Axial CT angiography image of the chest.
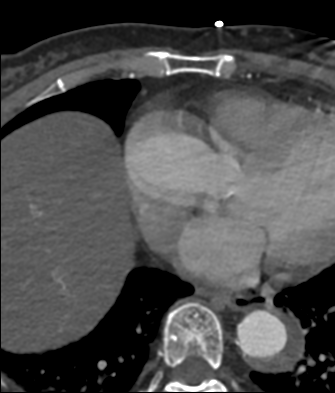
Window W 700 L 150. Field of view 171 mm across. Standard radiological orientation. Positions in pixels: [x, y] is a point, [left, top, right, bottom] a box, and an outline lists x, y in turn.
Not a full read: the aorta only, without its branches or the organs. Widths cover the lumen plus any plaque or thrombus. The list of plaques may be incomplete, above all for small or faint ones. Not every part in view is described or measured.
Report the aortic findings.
[{"segment": "descending aorta", "location": "[233, 309, 303, 370]", "finding": "non-enhancing wall thickening beside the lumen", "size": "36 x 31 mm", "contrast-filled lumen": "outline [259, 310, 274, 316, 285, 329, 285, 343, 273, 354, 251, 355, 245, 353, 238, 344, 240, 341, 238, 325, 249, 314], on the right anterior side, taking 50% of the vessel's area, near 290 HU", "wall thickening": "outline [269, 309, 289, 316, 299, 326, 303, 336, 303, 349, 299, 358, 291, 366, 282, 370, 260, 370, 250, 366, 240, 353, 243, 351, 251, 356, 269, 356, 278, 352, 286, 343, 286, 329, 274, 315, 268, 312], along the left posterior wall"}]